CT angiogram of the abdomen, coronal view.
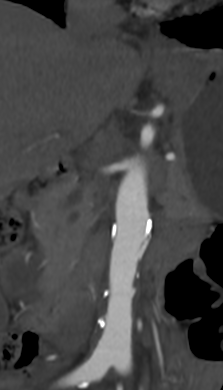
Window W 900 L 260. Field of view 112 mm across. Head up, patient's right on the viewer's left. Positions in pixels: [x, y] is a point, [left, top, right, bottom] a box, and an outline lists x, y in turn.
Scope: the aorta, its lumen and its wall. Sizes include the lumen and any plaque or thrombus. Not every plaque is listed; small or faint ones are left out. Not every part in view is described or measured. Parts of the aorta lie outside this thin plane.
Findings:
Abdominal aorta outline [125, 162, 138, 164, 143, 172, 152, 226, 151, 241, 134, 271, 138, 278, 136, 301, 130, 309, 130, 363, 128, 367, 85, 367, 95, 349, 98, 318, 110, 287, 111, 226, 117, 221, 121, 184, 130, 171, 122, 167]: single lumen, without aneurysm or stenosis, up to about 19 mm wide on this picture. Non-calcified plaque or thrombus: [98, 335]; outline [105, 298, 109, 300, 108, 309, 103, 316, 101, 307]. Calcified plaque: [102, 324]; [106, 293]; [114, 228]; [149, 223].
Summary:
No aneurysm, dissection or stenosis here. Atherosclerosis, with calcified plaque and non-calcified plaque or thrombus.